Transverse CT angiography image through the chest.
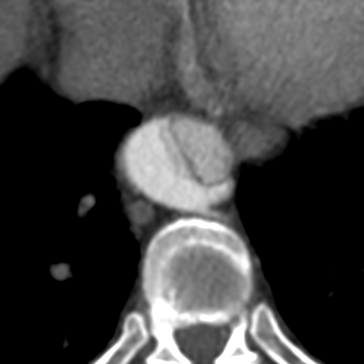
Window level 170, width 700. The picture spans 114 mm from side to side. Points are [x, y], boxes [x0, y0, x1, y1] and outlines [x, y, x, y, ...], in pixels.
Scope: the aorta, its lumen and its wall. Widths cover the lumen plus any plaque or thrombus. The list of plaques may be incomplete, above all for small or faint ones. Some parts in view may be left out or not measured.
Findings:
Descending aorta outline [165, 116, 186, 116, 212, 125, 227, 144, 229, 194, 205, 212, 182, 212, 154, 201, 140, 192, 125, 174, 121, 155, 128, 138, 152, 118]: dissection, with two lumens, short axis about 29 mm (oblique cut). True lumen: [203, 148], on the left anterior side. False lumen: outline [165, 116, 171, 121, 167, 136, 191, 177, 201, 185, 224, 189, 229, 194, 205, 212, 182, 212, 154, 201, 125, 174, 121, 155, 128, 138, 152, 118], along the right posterior wall, near 380 HU.
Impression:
Dissection of the descending aorta.